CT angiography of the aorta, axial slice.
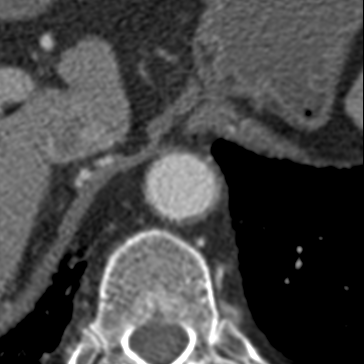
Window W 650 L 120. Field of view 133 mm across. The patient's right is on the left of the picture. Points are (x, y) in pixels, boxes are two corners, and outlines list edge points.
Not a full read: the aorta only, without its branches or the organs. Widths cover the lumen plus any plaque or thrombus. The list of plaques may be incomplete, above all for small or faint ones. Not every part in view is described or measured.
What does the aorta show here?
Aorta: outline (165, 154) (192, 154) (214, 174) (218, 196) (200, 214) (169, 219) (147, 199) (147, 174)
- finding: single lumen, without aneurysm or stenosis
- size: 26 x 24 mm